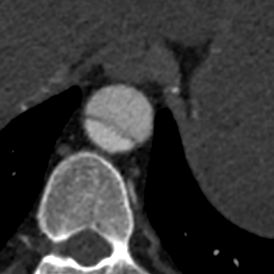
Axial CT angiography image of the chest.
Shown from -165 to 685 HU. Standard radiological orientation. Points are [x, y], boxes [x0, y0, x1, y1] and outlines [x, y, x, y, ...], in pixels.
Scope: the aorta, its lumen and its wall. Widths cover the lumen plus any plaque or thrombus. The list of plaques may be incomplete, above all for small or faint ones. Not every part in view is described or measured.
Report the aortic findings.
Descending aorta outline [110, 85, 133, 88, 151, 106, 149, 135, 123, 151, 111, 151, 104, 144, 95, 142, 86, 130, 88, 102, 96, 92]: dissected, with a true and a false lumen. True lumen: outline [92, 117, 119, 125, 131, 137, 133, 146, 123, 151, 111, 151, 104, 144, 95, 142, 86, 130, 86, 120], along the right posterior wall. False lumen: outline [110, 85, 133, 88, 151, 106, 151, 128, 144, 140, 137, 142, 114, 121, 86, 114, 86, 106, 92, 96], along the left anterior wall, near 320 HU.